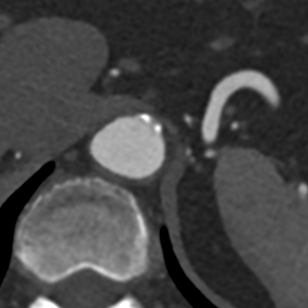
CT angiogram of the aorta, axial slice.
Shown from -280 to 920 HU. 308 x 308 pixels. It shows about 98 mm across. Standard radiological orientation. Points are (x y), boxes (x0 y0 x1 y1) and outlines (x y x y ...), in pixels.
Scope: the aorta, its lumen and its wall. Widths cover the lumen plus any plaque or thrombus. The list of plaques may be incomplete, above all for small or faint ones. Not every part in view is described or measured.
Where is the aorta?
(93 112 163 176).
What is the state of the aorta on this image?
No aneurysm, dissection or stenosis.
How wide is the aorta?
23 x 20 mm.
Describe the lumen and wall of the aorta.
Patent lumen: near 520 HU. Calcified plaque: (144 115), along the anterior wall.